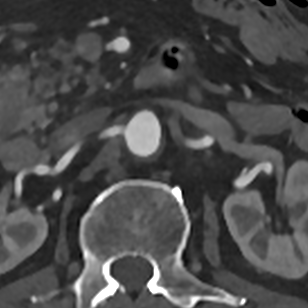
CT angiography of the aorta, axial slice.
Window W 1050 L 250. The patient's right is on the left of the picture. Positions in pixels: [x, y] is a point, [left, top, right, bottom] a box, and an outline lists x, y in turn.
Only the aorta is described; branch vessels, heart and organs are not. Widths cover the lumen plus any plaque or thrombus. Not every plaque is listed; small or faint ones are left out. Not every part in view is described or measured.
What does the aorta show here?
Aorta [125, 114, 160, 153]: single lumen, without aneurysm or stenosis.